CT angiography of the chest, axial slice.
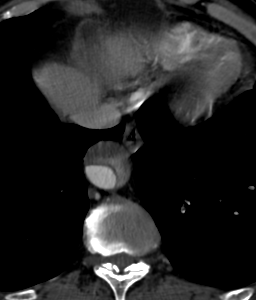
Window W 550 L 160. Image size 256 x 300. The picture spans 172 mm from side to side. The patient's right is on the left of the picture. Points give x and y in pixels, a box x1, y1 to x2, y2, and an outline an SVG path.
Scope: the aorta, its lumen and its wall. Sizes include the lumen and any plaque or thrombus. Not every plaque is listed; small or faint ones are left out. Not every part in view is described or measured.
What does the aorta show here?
Descending thoracic aorta outline M101 143H113L118 145L125 151L129 159V171L127 176L120 185L113 188H102L95 185L88 178L85 171V159L87 154L93 147Z: dissected, with a true and a false lumen, diameter about 31 mm. True lumen: outline M88 165L110 167L114 176V187L102 188L95 185L86 174L85 167Z, on the right posterior side, near 220 HU. False lumen: outline M119 157L121 159L122 171L125 174V179L120 185L115 168L107 161H103L106 159H117Z, on the left side, about 90 HU. Non-calcified wall material: (x=104, y=151), along the anterior wall, near 0 HU.